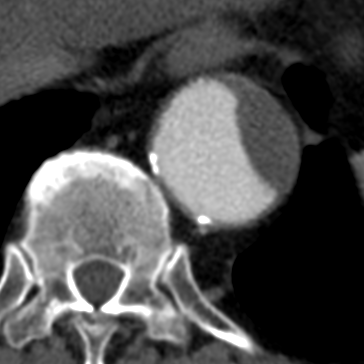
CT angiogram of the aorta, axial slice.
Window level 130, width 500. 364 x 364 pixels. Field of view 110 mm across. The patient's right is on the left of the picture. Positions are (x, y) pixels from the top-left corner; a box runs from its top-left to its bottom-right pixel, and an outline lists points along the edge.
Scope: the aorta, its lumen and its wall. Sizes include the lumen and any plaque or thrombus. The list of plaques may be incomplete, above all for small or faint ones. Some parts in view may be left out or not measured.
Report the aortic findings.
Aorta outline (198, 81) (251, 83) (274, 97) (294, 126) (294, 175) (281, 197) (251, 218) (200, 225) (150, 168) (148, 151) (164, 115) (173, 99): aneurysm, 44 x 43 mm. Lumen: outline (198, 81) (215, 81) (236, 99) (234, 124) (247, 164) (265, 189) (273, 192) (272, 199) (251, 218) (220, 220) (202, 211) (194, 212) (175, 195) (164, 177) (156, 174) (159, 168) (155, 162) (155, 137) (162, 128) (162, 119) (177, 95), along the right wall, near 240 HU. Non-calcified plaque or thrombus: outline (225, 81) (244, 81) (264, 90) (281, 104) (294, 126) (296, 168) (277, 201) (273, 199) (275, 193) (259, 181) (248, 164) (235, 124) (237, 99) (223, 85), along the left wall, about 30 HU. Wall calcification: (153, 158), on the right side; (202, 219), on the posterior side.